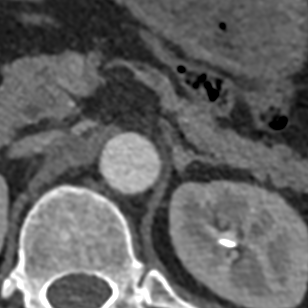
Axial CT angiography image of the aorta.
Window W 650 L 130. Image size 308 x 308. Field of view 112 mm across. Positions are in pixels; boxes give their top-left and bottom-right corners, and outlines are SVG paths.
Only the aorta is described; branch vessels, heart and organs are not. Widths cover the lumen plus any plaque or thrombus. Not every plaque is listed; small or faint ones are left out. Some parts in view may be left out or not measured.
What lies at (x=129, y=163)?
Patent lumen of the aorta.
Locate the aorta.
x1=102 y1=134 x2=158 y2=192.
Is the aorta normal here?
Not aneurysmal, dissected or narrowed.
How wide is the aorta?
22 x 20 mm.
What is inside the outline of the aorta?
Patent lumen: about 250 HU.